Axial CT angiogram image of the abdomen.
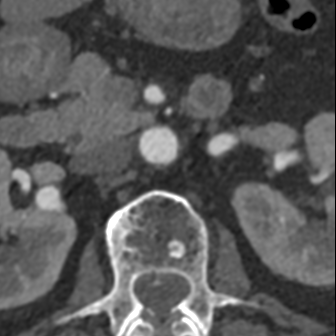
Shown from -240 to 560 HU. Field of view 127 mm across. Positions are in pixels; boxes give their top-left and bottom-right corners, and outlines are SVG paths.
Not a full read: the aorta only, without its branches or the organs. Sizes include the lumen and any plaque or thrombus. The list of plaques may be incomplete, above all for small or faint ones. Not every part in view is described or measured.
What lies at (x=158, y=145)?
Lumen of the abdominal aorta.
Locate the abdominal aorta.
x1=140 y1=127 x2=176 y2=163.
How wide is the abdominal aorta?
Diameter about 14 mm.
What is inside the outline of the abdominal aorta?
Lumen: about 360 HU.
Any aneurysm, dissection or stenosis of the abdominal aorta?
Not aneurysmal, dissected or narrowed.